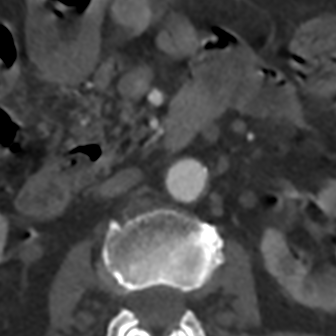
Axial CT angiogram image of the abdomen.
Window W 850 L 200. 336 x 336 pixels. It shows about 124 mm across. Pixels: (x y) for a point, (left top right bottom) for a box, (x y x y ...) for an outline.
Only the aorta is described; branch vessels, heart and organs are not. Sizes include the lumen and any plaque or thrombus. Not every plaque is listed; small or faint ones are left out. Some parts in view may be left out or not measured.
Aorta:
Abdominal aorta outline (186 160 197 160 206 169 201 191 190 200 177 199 167 187 169 171 179 161): no aneurysm, dissection or stenosis, measuring 16 by 14 mm.
Impression:
No aneurysm, dissection or stenosis here.